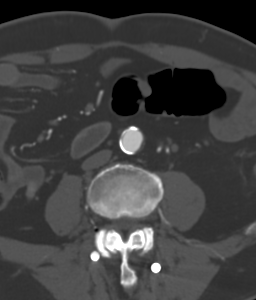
CT angiogram of the abdomen, axial slice.
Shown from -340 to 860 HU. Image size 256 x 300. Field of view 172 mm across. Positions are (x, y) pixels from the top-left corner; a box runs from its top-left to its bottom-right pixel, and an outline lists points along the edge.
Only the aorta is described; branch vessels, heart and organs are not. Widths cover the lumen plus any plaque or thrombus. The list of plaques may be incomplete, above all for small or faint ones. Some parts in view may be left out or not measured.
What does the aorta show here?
Abdominal aorta (123, 132)-(142, 150): not aneurysmal, dissected or narrowed, 14 x 13 mm. Contrast-filled lumen: near 530 HU.